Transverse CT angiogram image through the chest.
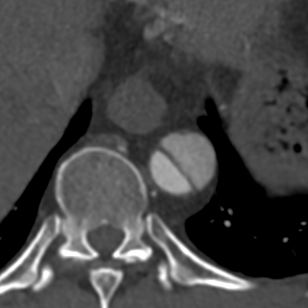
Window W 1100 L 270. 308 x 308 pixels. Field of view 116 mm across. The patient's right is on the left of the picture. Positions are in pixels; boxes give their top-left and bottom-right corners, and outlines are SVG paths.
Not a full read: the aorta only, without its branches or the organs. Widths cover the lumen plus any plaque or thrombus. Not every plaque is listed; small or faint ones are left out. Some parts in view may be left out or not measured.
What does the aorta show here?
Descending aorta x1=150 y1=135 x2=212 y2=194: dissection, with two lumens, measuring 25 by 22 mm. True lumen: outline M155 151L165 155L174 168H181L184 176L188 177V192L173 194L151 177L150 160Z, along the right posterior wall, about 420 HU. False lumen: outline M169 135H198L209 144L212 149V173L201 187H196L189 174L182 171L173 155L162 146V140Z, on the left anterior side, near 280 HU.